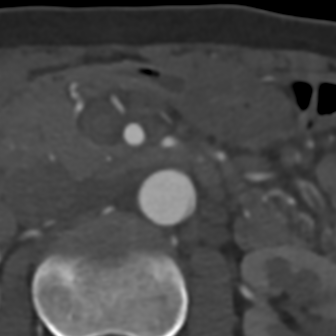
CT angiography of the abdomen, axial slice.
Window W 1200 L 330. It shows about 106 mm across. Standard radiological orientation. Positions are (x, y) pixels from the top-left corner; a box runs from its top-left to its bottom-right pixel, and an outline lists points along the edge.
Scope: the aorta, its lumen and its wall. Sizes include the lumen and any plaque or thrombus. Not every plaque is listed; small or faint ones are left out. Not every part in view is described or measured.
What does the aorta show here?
Abdominal aorta (140, 172)-(191, 222): not aneurysmal, dissected or narrowed, diameter about 16 mm.